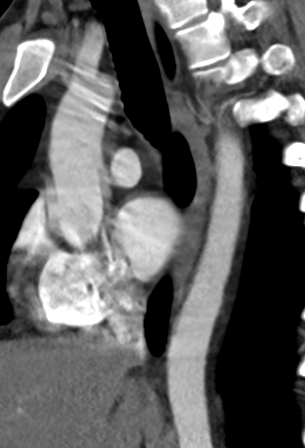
Oblique sagittal (candy-cane) CT angiography reformat of the thoracic aorta.
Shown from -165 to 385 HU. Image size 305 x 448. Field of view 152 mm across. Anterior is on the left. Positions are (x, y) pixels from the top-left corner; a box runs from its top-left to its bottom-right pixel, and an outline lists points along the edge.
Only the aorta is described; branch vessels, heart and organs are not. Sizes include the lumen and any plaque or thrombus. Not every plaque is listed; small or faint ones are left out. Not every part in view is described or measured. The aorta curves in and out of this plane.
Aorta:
Ascending aorta (39, 55)-(117, 213): normal, greatest width here about 26 mm.
Aorta from the descending thoracic part to the diaphragm outline (222, 129) (223, 134) (229, 133) (237, 142) (241, 152) (242, 197) (229, 270) (203, 365) (203, 394) (211, 447) (179, 447) (169, 399) (167, 354) (175, 331) (174, 323) (195, 281) (208, 241) (219, 176) (216, 157): normal, up to about 18 mm wide on this picture.
Conclusion:
Normal aorta here.